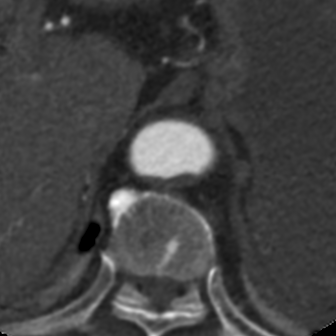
CT angiography of the aorta, axial slice.
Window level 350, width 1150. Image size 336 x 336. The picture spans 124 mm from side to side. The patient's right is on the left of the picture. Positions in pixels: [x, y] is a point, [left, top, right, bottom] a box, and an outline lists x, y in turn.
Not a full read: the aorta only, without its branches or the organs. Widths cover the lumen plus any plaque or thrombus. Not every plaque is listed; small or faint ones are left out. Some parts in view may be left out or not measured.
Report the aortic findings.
Aorta [130, 120, 213, 186]: single lumen, without aneurysm or stenosis, about 24 mm wide, cut at a slant. Non-calcified plaque or thrombus: outline [181, 173, 195, 173, 196, 177, 184, 186, 165, 186, 154, 179, 155, 176, 169, 178], along the posterior wall, about 50 HU.